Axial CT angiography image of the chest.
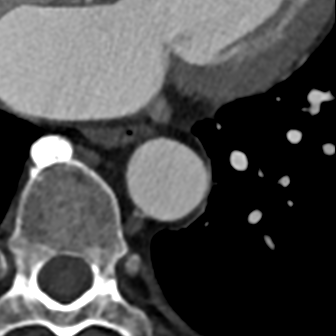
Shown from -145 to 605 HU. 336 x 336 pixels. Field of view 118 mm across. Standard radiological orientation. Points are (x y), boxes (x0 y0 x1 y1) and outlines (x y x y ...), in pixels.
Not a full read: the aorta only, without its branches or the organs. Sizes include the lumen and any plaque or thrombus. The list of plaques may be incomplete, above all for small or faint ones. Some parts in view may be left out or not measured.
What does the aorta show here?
Descending aorta (128 140 206 219): single lumen, without aneurysm or stenosis, diameter about 27 mm.